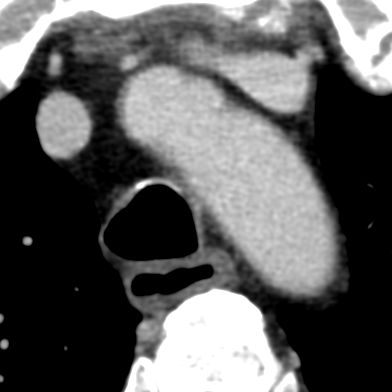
Transverse CT image through the upper chest.
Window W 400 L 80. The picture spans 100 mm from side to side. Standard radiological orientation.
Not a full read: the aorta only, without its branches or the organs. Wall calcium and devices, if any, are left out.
Aortic parts shown: aortic arch.
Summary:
This is a venous-phase CT. The aortic blood measures about 180 HU. No significant aortic disease.